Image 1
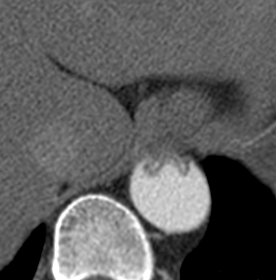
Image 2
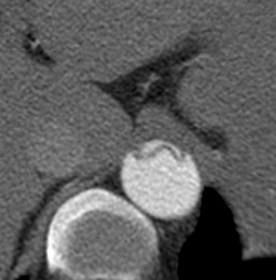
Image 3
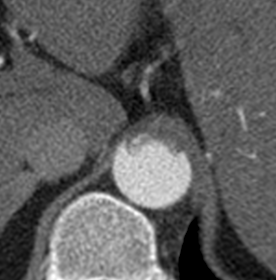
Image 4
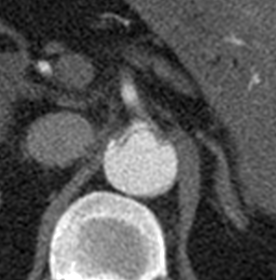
Consecutive axial CT angiography images running from head to feet.
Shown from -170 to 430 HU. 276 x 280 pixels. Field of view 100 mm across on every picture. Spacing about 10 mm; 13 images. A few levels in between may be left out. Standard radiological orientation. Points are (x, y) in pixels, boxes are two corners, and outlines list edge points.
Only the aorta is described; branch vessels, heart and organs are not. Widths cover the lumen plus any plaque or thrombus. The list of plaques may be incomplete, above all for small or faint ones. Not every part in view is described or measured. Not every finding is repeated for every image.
Image 1. Aorta outline (142, 161) (159, 165) (183, 163) (194, 165) (200, 171) (207, 184) (209, 206) (207, 214) (195, 227) (164, 230) (151, 223) (136, 208) (130, 196) (130, 177): dissected, with a true and a false lumen, 31 x 25 mm. True lumen: (182, 168), on the left anterior side. False lumen: (173, 201), around most of the circumference, about 300 HU.
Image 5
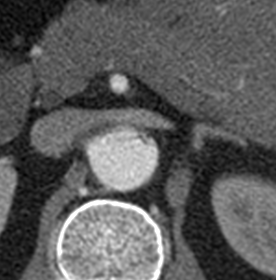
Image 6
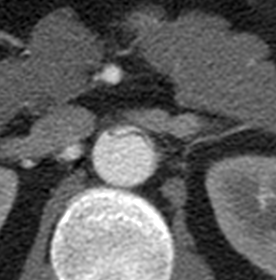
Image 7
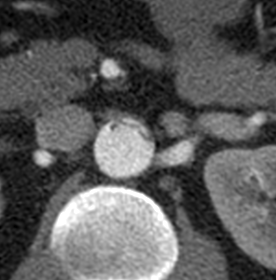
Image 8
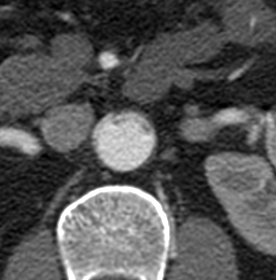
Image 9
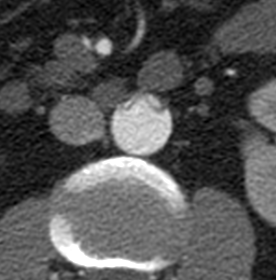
Image 5. Abdominal aorta outline (114, 130) (133, 130) (157, 148) (157, 162) (150, 176) (129, 190) (114, 190) (103, 184) (92, 169) (86, 152) (86, 143) (90, 139): dissection, measuring 26 by 22 mm. True lumen: (117, 135), on the anterior side. False lumen: (131, 160), about 290 HU.
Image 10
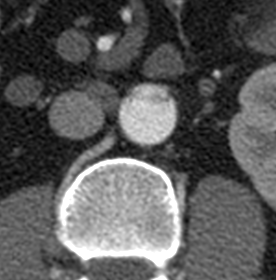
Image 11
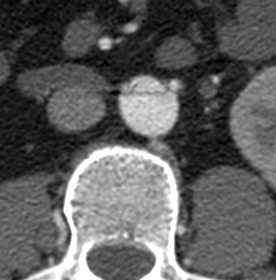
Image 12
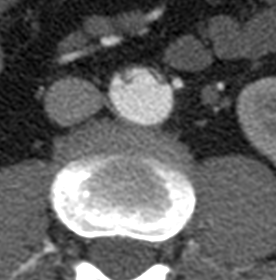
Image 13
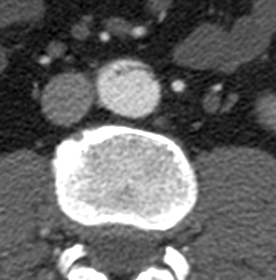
Image 10. Abdominal aorta outline (138, 86) (160, 87) (174, 103) (174, 127) (155, 144) (135, 142) (119, 123) (121, 104): dissected, with a true and a false lumen, about 21 mm across. True lumen: (151, 92), along the anterior wall. False lumen: (146, 121), about 300 HU.
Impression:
Dissection of the aorta, seen from images 1 to 13, widest on image 2 (short axis about 26 mm).